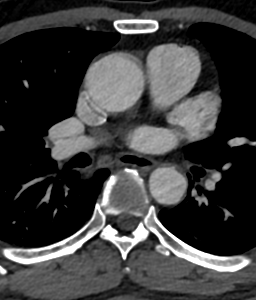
Axial CT angiogram image of the chest.
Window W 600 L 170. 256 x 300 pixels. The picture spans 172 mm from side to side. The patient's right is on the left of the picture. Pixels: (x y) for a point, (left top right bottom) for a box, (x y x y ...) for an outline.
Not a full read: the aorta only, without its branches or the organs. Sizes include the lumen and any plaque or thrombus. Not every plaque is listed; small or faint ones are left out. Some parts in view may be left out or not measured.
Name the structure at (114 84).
Contrast-filled lumen of the ascending aorta.
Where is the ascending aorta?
Outline (110 55 120 55 132 62 139 69 142 76 142 86 139 96 131 105 121 110 100 108 92 104 85 97 85 92 88 88 87 74 90 68 96 62).
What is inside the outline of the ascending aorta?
Contrast-filled lumen: near 240 HU.
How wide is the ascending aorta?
About 38 mm across.
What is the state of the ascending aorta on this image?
Borderline calibre; not dissected or narrowed.
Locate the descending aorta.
Outline (165 163 176 164 180 166 185 173 185 187 179 199 171 203 160 202 152 194 150 189 150 178 154 169).
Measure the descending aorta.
Measuring 28 by 24 mm.
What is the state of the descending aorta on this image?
No aneurysm, dissection or stenosis.
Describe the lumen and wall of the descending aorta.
Contrast-filled lumen: about 230 HU. Non-calcified plaque or thrombus: (179 169), along the left anterior wall, about 60 HU.